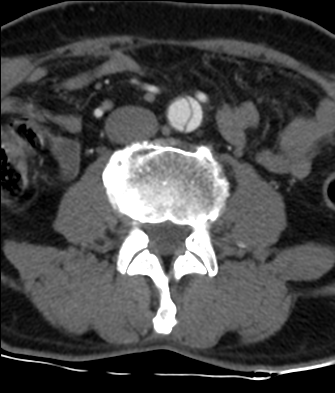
Axial CT angiogram image of the abdomen.
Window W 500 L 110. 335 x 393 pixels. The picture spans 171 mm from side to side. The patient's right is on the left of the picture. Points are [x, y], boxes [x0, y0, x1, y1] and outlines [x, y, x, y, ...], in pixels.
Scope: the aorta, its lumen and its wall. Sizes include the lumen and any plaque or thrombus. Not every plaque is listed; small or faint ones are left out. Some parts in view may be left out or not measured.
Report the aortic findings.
Abdominal aorta outline [182, 98, 191, 98, 201, 109, 201, 119, 194, 129, 179, 129, 170, 122, 169, 108]: dissection, with two lumens, measuring 17 by 17 mm. True lumen: [179, 112], along the right wall. False lumen: outline [191, 99, 199, 105, 201, 119, 194, 129, 188, 130, 187, 124, 193, 115], along the left wall, about 250 HU.